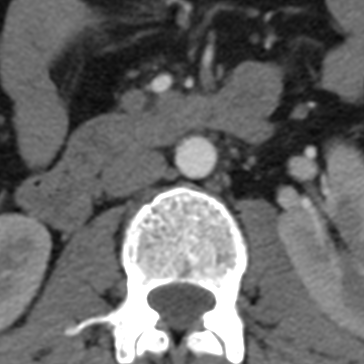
CT angiogram of the abdomen, axial slice.
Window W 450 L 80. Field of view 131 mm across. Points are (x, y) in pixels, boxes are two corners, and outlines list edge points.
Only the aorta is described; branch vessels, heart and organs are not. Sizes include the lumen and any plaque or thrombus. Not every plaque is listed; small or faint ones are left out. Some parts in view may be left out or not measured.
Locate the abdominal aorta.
(178, 139)-(212, 176).
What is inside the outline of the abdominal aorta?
Contrast-filled lumen: about 190 HU.
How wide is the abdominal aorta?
Diameter about 13 mm.
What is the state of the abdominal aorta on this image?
Single lumen, without aneurysm or stenosis.